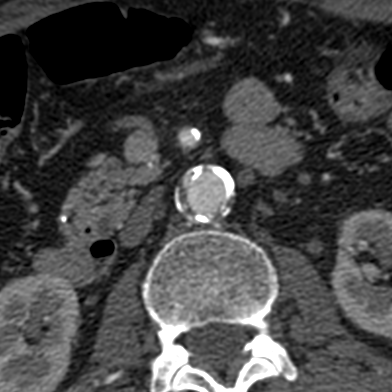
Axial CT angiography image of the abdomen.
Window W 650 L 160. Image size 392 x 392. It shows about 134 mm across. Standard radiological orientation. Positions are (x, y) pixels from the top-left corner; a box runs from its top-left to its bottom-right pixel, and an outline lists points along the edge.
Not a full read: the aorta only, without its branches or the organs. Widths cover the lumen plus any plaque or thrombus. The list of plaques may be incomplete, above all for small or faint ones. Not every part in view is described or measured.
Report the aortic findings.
[{"segment": "abdominal aorta", "location": "outline (199, 165) (221, 167) (235, 183) (231, 208) (211, 222) (191, 222) (175, 204) (175, 189) (183, 175)", "finding": "wall thickened by plaque or thrombus, with at most mild narrowing of the lumen", "size": "measuring 21 by 20 mm", "contrast-filled lumen": "about 260 HU", "wall calcification": "(178, 205), along the right wall; (203, 219), on the posterior side; (225, 213), on the left posterior side; (229, 182), along the left anterior wall"}]